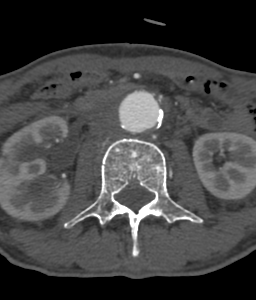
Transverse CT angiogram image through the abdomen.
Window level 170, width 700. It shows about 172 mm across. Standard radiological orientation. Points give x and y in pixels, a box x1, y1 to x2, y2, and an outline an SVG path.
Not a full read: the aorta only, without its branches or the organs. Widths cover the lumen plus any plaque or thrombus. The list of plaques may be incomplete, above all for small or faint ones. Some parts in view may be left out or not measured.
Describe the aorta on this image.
Abdominal aorta x1=119 y1=91 x2=163 y2=134: aneurysm, about 30 mm across. Non-calcified wall material: (x=147, y=131), on the posterior side. Wall calcification: (x=161, y=113), along the left wall.